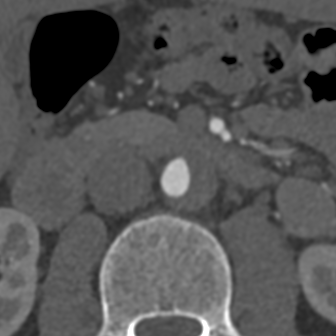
Axial CT angiography image of the abdomen.
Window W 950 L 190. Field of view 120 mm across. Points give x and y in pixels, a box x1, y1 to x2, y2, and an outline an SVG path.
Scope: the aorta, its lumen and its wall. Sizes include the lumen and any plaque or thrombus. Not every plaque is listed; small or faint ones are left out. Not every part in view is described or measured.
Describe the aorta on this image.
Abdominal aorta x1=159 y1=154 x2=215 y2=210: dissected segment, diameter about 20 mm. True lumen: outline M175 158H182L187 164L189 186L182 195L169 196L161 186V176L167 164Z, on the right side. Non-calcified wall material: outline M185 154L203 158L215 175L211 196L191 210L175 208L166 200L182 196L190 186V168L183 157Z, along the left wall.